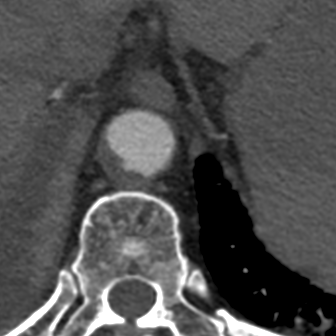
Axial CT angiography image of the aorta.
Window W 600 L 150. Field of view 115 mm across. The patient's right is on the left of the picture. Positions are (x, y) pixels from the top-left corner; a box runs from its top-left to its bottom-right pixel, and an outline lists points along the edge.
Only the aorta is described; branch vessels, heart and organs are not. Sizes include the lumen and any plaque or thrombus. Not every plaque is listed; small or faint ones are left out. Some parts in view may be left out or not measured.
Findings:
Aorta outline (130, 105) (154, 105) (166, 111) (182, 133) (182, 156) (176, 168) (154, 184) (130, 184) (119, 179) (102, 156) (102, 133) (108, 121): no aneurysm, dissection or stenosis, 28 x 27 mm. Contrast-filled lumen: (142, 140), about 220 HU. Non-calcified wall material: (115, 163), along the right posterior wall.
Conclusion:
No aneurysm, dissection or stenosis here. Atherosclerosis, with non-calcified plaque or thrombus.